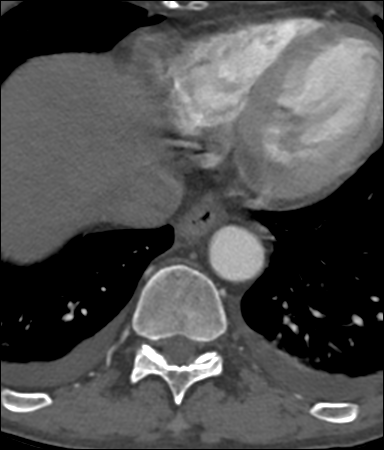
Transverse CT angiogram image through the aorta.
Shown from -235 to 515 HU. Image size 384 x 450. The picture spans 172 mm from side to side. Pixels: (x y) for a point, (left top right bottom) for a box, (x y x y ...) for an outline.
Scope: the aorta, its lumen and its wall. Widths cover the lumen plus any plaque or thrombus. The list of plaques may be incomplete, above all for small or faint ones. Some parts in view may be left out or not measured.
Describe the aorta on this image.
[{"segment": "aorta", "location": "(212 228 261 279)", "finding": "single lumen, without aneurysm or stenosis", "size": "measuring 24 by 22 mm"}]